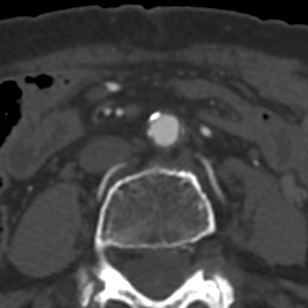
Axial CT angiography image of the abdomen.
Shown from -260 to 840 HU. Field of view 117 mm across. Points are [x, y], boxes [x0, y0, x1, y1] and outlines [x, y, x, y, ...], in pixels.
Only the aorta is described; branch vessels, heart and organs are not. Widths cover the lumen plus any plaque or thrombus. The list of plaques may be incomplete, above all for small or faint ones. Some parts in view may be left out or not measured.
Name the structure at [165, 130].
Contrast-filled lumen of the abdominal aorta.
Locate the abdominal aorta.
[148, 111, 182, 145].
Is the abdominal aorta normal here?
Single lumen, without aneurysm or stenosis.
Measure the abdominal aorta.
14 x 12 mm.
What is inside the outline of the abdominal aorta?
Contrast-filled lumen: near 450 HU. Calcified plaque: [154, 116], on the right anterior side.